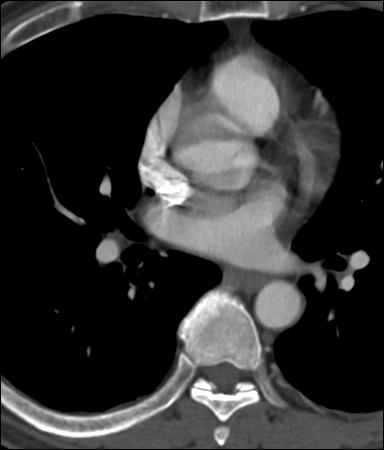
CT angiogram of the chest, axial slice.
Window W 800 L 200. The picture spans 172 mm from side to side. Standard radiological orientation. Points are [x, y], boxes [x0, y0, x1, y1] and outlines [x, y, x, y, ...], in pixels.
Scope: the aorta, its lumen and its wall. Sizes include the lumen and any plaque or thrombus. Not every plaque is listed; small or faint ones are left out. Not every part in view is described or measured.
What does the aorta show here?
Descending aorta [255, 281, 305, 327]: no aneurysm, dissection or stenosis, 23 x 21 mm.